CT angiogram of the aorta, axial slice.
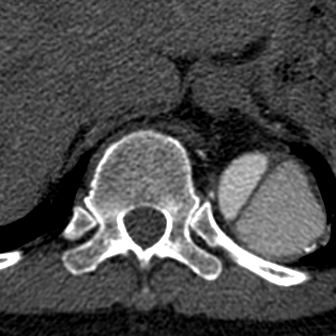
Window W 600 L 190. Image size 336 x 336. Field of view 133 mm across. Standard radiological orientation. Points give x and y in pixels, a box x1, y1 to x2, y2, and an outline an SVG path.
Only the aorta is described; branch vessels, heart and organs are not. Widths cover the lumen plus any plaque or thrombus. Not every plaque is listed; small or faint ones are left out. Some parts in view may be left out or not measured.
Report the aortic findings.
Aorta x1=216 y1=150 x2=328 y2=262: aneurysm with dissection, measuring 48 by 39 mm. True lumen: outline M256 152L267 156L266 170L245 203L240 206L237 215L232 220H226L219 207L221 175L240 156Z, on the right anterior side, about 280 HU. False lumen: outline M284 162L297 165L296 169L306 178V187L323 214V232L314 237L301 252L273 255L269 259L250 249L248 243L238 237L240 233L236 230V223L260 185L279 167L284 168Z, on the left posterior side, about 210 HU. Non-calcified plaque or thrombus: (x=231, y=225), on the right posterior side; (x=275, y=159), on the anterior side; (x=314, y=187), along the left wall.